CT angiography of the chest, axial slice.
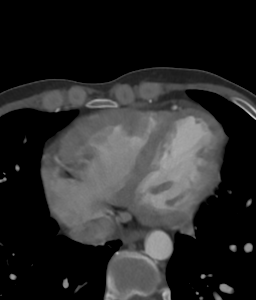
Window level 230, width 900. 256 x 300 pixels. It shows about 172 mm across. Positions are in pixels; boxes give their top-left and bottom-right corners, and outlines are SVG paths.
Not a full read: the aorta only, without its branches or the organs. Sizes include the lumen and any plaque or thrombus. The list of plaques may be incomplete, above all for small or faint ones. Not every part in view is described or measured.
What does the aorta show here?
Descending thoracic aorta x1=145 y1=231 x2=171 y2=259: single lumen, without aneurysm or stenosis, diameter about 19 mm. Patent lumen: near 340 HU.